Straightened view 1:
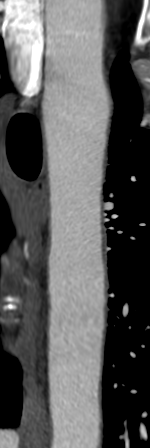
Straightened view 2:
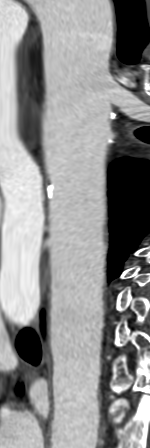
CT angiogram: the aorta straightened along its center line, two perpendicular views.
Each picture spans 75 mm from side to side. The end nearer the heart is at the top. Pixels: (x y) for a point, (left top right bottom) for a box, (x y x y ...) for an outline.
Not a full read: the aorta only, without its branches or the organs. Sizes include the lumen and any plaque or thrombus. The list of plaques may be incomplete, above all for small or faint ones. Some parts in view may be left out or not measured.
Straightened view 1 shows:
Aorta from the ascending part to the descending thoracic part (42 0 108 447): not aneurysmal, dissected or narrowed, up to about 32 mm wide on this picture.
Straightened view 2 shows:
Aorta from the ascending part to the descending thoracic part outline (26 0 107 0 112 18 107 70 127 91 125 102 110 107 115 115 108 125 114 137 105 145 103 156 99 447 51 447 54 387 47 377 52 352 51 183 43 145 47 87 41 22): not aneurysmal, dissected or narrowed, up to about 34 mm wide on this picture. Non-calcified plaque or thrombus: (50 366). Calcified plaque: (50 189); (109 140); (113 115).
Impression:
No aneurysm, dissection or stenosis here. Atherosclerosis, with calcified and non-calcified wall material.